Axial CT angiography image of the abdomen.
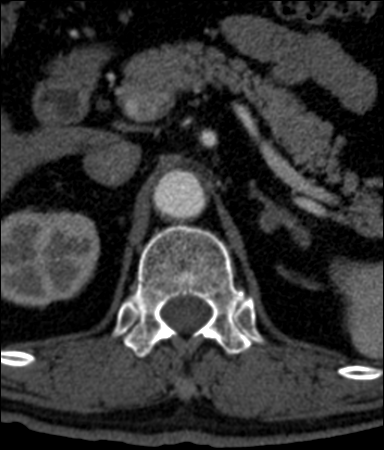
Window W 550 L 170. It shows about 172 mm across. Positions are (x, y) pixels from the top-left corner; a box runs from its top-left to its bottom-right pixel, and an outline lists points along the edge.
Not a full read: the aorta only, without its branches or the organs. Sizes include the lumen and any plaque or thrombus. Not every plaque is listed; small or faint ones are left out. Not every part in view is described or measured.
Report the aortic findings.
Abdominal aorta (155, 170)-(209, 224): no aneurysm, dissection or stenosis, diameter about 25 mm. Lumen: (179, 194). Non-calcified wall material: outline (200, 211) (203, 211) (203, 215) (188, 224) (176, 224) (163, 217) (166, 214) (172, 218) (185, 219) (195, 216), along the posterior wall; outline (198, 177) (206, 183) (209, 199) (204, 197), on the left side.